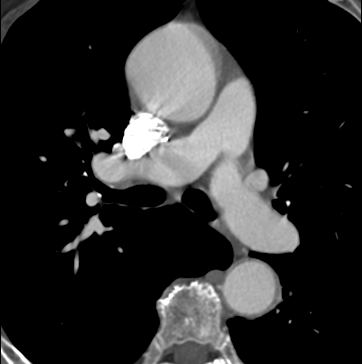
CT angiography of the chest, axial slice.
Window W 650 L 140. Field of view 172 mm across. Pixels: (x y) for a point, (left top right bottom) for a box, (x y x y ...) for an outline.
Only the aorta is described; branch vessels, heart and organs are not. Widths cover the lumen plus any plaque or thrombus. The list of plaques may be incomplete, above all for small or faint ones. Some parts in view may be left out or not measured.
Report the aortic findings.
[{"segment": "ascending aorta", "location": "(129 24 214 119)", "finding": "mild dilatation", "size": "about 44 mm across", "contrast-filled lumen": "near 270 HU"},
{"segment": "descending thoracic aorta", "location": "(219 257 281 320)", "finding": "single lumen, without aneurysm or stenosis", "size": "30 x 30 mm", "contrast-filled lumen": "outline (244 263 261 264 272 278 272 299 265 307 251 313 235 310 227 301 223 289 229 274)", "non-calcified plaque or thrombus": "(276 297), on the left posterior side, about 100 HU"}]